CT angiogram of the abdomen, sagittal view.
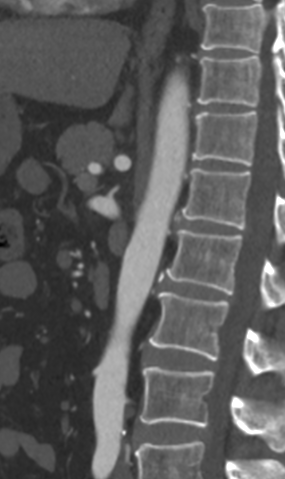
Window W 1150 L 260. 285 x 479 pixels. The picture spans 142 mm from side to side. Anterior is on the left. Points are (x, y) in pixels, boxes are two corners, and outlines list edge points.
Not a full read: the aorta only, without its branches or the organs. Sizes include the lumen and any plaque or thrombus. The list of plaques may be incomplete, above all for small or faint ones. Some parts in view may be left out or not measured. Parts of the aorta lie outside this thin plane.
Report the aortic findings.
Aorta from the diaphragm to the abdominal part outline (173, 76) (179, 76) (185, 83) (188, 98) (186, 176) (181, 179) (169, 216) (169, 232) (163, 240) (150, 292) (129, 335) (124, 434) (119, 440) (119, 449) (96, 449) (93, 416) (96, 370) (114, 330) (124, 253) (148, 190) (156, 150) (158, 115): single lumen, without aneurysm or stenosis, cut off-center by this plane. Calcified plaque: (123, 432).